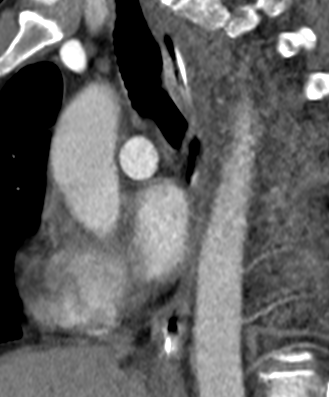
CT angiography, oblique sagittal view along the aortic arch.
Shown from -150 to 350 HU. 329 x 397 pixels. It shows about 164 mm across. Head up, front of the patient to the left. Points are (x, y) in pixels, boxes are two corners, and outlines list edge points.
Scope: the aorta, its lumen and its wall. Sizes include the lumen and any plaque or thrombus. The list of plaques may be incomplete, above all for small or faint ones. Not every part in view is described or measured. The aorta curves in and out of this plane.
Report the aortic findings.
Ascending aorta (51, 83)-(120, 221): no aneurysm, dissection or stenosis, up to about 32 mm wide on this picture.
Aorta from the descending thoracic part to the diaphragm outline (245, 101) (256, 121) (248, 131) (253, 133) (256, 128) (259, 134) (253, 135) (256, 143) (249, 148) (254, 154) (240, 249) (239, 314) (243, 322) (238, 351) (243, 396) (200, 396) (193, 332) (198, 263) (217, 189) (226, 178) (223, 166) (237, 141) (234, 126) (239, 105): not aneurysmal, dissected or narrowed, up to about 23 mm wide on this picture.